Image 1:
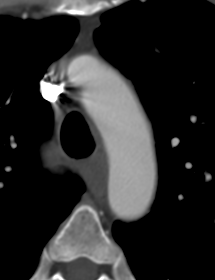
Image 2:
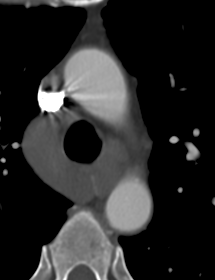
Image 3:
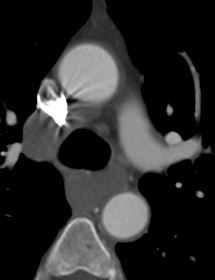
Consecutive axial CT angiography images running from head to feet.
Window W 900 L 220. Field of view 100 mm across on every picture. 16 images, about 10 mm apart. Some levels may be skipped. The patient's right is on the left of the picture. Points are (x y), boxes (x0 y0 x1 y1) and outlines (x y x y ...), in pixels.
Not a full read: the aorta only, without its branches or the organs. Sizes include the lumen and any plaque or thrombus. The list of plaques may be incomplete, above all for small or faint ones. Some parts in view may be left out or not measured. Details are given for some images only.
Image 3. Ascending aorta outline (82 45 101 48 114 62 117 81 114 90 103 99 86 100 82 97 74 97 61 84 60 67 63 59 74 48): unremarkable, about 27 mm across. Descending aorta outline (124 193 131 193 140 199 145 206 145 221 135 233 129 236 115 236 103 222 103 211 115 196): unremarkable, diameter about 20 mm.
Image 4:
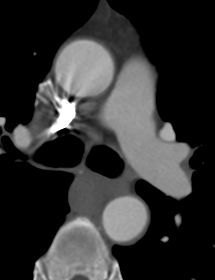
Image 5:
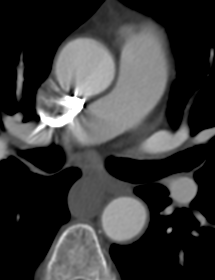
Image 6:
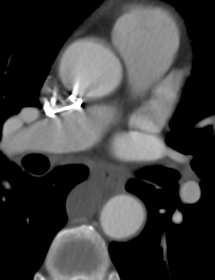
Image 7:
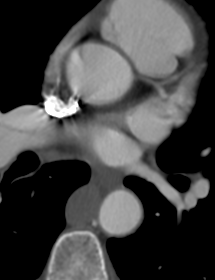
Image 5. Ascending aorta outline (76 39 89 39 97 43 111 57 114 65 109 83 86 99 81 99 74 89 65 89 57 78 57 61 61 51): normal, 27 x 26 mm. Descending aorta outline (119 198 134 199 144 209 143 225 135 234 127 238 113 238 103 228 103 212): unremarkable, about 20 mm across.
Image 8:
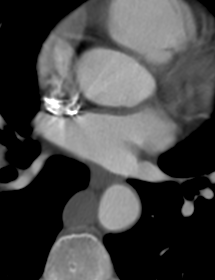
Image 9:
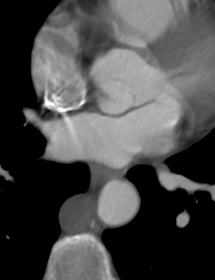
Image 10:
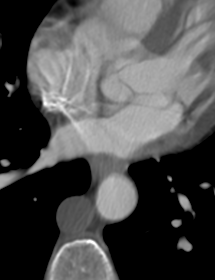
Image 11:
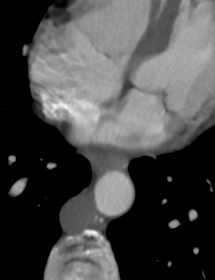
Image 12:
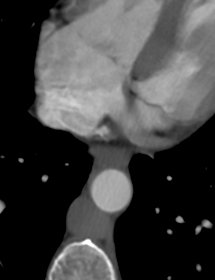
Image 12. Descending aorta outline (108 170 122 173 130 188 128 200 114 211 100 208 92 195 93 182): normal, measuring 19 by 18 mm.
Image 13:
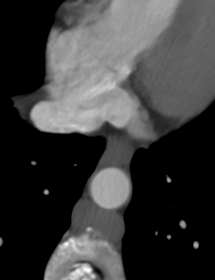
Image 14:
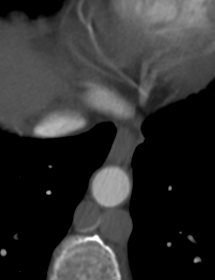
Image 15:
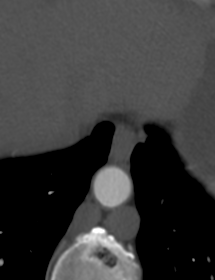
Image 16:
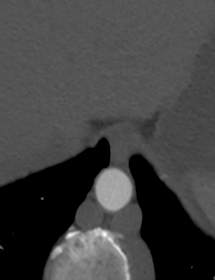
Image 13. Descending aorta outline (105 169 117 169 128 182 127 195 115 207 104 207 93 198 93 179): normal, 18 x 17 mm.
Conclusion:
No aneurysm, dissection or stenosis on these images.